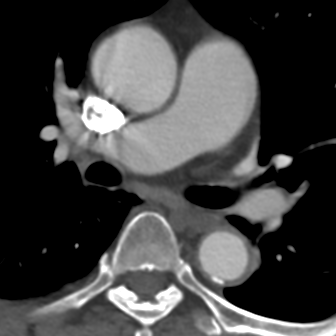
Transverse CT angiogram image through the chest.
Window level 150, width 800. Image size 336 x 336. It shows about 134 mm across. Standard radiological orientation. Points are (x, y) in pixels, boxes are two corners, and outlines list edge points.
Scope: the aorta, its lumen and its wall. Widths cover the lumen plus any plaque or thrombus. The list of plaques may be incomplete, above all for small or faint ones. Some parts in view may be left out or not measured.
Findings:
Ascending aorta outline (125, 30) (149, 30) (156, 33) (168, 47) (174, 61) (171, 91) (161, 104) (146, 111) (137, 111) (124, 99) (109, 96) (93, 75) (93, 60) (98, 48): single lumen, without aneurysm or stenosis, diameter about 32 mm. Patent lumen: near 300 HU.
Descending aorta outline (213, 233) (236, 236) (247, 255) (242, 272) (227, 284) (214, 282) (202, 267) (202, 242): single lumen, without aneurysm or stenosis, about 20 mm across. Patent lumen: near 310 HU. Calcified plaque: (215, 279), on the posterior side.
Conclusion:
No aneurysm, dissection or stenosis here. Atherosclerosis, with aortic wall calcification.